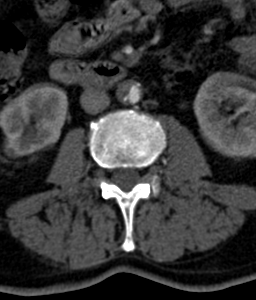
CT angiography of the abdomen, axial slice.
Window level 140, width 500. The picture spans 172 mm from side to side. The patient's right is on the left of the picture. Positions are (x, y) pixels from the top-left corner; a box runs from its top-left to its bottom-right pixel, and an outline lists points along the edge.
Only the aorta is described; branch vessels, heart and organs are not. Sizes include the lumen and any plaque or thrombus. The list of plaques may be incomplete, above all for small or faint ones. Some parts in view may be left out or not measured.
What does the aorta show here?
Abdominal aorta: (117, 80)-(141, 103)
- finding: stenosis
- size: 17 x 16 mm
- contrast-filled lumen: outline (132, 85) (136, 85) (139, 90) (139, 98) (134, 102) (130, 102) (130, 100) (125, 97) (129, 93), on the left posterior side, 35% of the cross-section
- non-calcified plaque or thrombus: outline (128, 80) (132, 80) (135, 83) (131, 85) (123, 98) (124, 101) (128, 99) (129, 102) (123, 103) (117, 96) (117, 88) (123, 86), on the right side